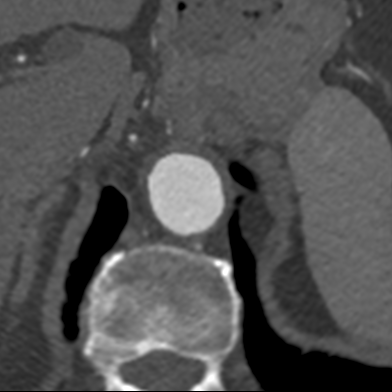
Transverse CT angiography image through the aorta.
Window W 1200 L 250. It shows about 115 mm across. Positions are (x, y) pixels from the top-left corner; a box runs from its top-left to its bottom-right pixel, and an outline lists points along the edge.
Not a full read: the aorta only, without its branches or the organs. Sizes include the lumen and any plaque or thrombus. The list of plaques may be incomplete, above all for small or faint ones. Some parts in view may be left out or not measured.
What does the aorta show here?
Aorta: outline (171, 152) (196, 154) (220, 175) (225, 207) (215, 224) (198, 236) (178, 236) (152, 212) (148, 175)
- finding: not aneurysmal, dissected or narrowed
- size: 26 x 22 mm